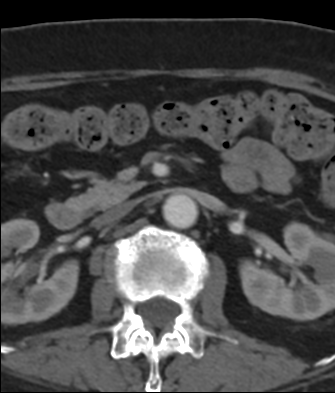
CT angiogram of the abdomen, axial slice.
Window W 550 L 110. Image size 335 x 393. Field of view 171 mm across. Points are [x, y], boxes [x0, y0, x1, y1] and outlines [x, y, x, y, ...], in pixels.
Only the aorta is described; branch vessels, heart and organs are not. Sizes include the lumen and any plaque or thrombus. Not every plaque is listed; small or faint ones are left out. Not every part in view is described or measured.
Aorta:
Abdominal aorta [164, 195, 195, 227]: not aneurysmal, dissected or narrowed, diameter about 17 mm. Lumen: near 210 HU.
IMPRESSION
No aneurysm, dissection or stenosis here.